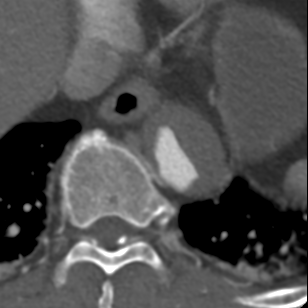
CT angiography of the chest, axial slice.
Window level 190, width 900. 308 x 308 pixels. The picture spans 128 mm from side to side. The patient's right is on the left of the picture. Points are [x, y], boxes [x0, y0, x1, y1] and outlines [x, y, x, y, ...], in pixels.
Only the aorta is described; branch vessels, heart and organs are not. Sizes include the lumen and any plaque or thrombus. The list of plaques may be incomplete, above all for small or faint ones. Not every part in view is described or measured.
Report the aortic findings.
Descending thoracic aorta: [144, 106, 228, 195]
- finding: non-enhancing thickening of the wall that narrows the lumen
- size: about 30 mm wide, cut at a slant
- contrast-filled lumen: outline [161, 128, 172, 131, 177, 144, 196, 171, 197, 176, 182, 189, 176, 189, 161, 177, 155, 156], on the right posterior side, taking 30% of the vessel's area, near 410 HU
- wall thickening: [208, 154], nearly circumferential